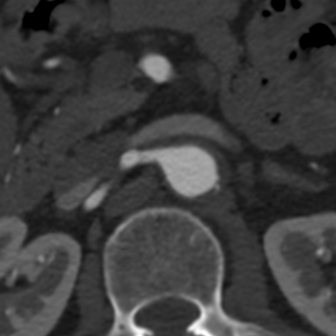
Transverse CT angiography image through the abdomen.
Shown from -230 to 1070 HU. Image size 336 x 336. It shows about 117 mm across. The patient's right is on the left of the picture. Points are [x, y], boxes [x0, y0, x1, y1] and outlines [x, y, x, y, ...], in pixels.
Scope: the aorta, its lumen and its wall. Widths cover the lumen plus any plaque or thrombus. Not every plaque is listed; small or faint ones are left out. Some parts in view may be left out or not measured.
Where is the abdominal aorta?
Outline [191, 141, 209, 143, 222, 154, 226, 164, 222, 186, 203, 199, 181, 195, 169, 183, 162, 168, 162, 154, 170, 146].
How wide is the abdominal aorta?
About 22 mm across.
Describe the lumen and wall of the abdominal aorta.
Lumen: outline [183, 145, 206, 150, 216, 164, 216, 170, 212, 170, 209, 177, 209, 189, 193, 197, 179, 193, 169, 183, 162, 168, 162, 154, 170, 146], near 590 HU. Non-calcified wall material: outline [199, 141, 209, 143, 222, 154, 226, 164, 224, 180, 219, 179, 213, 156, 198, 145], along the left anterior wall.
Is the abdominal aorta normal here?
No aneurysm, dissection or stenosis.